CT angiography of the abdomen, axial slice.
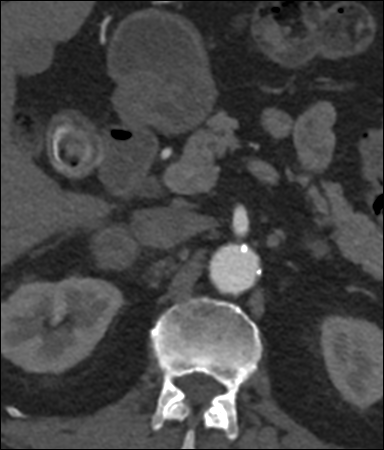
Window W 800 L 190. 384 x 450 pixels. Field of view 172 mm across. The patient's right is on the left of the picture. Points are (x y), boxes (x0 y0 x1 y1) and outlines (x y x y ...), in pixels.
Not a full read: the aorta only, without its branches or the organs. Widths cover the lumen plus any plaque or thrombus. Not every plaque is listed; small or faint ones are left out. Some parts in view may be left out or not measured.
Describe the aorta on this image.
Abdominal aorta (212 246 258 291): single lumen, without aneurysm or stenosis, measuring 22 by 20 mm. Calcified plaque: (244 248), along the left anterior wall; (258 272), on the left side.